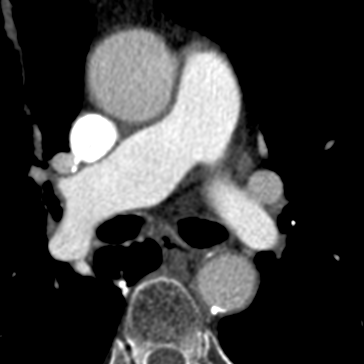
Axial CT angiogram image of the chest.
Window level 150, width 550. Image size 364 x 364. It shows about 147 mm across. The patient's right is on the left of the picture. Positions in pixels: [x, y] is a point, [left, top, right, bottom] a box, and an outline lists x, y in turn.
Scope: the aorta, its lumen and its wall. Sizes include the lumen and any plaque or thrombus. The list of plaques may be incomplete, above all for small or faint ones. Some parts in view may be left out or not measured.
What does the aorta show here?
Ascending aorta [89, 30, 176, 122]: borderline in width, below aneurysm size; no dissection or stenosis, diameter about 36 mm. Lumen: near 240 HU.
Descending thoracic aorta [194, 251, 256, 313]: no aneurysm, dissection or stenosis, diameter about 25 mm. Lumen: outline [227, 253, 245, 258, 253, 271, 248, 298, 241, 307, 229, 310, 218, 302, 204, 300, 197, 287, 199, 271, 213, 259]. Wall calcification: [214, 309], on the posterior side.